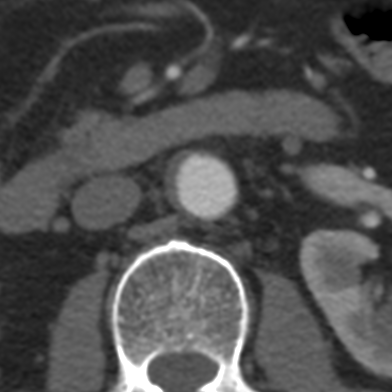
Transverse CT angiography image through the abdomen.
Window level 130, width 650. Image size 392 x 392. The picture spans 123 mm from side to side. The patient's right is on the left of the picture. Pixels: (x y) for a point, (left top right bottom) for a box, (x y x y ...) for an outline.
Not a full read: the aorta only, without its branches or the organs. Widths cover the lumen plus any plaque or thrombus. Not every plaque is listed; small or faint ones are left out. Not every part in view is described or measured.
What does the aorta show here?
Abdominal aorta outline (182 155 214 157 232 175 234 199 221 214 197 216 171 190 169 168): single lumen, without aneurysm or stenosis, 22 x 18 mm. Non-calcified wall material: outline (178 157 185 160 174 177 173 190 169 186 169 168), along the right anterior wall.